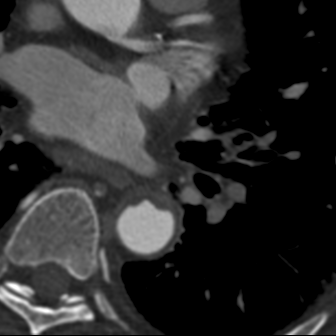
Transverse CT angiography image through the chest.
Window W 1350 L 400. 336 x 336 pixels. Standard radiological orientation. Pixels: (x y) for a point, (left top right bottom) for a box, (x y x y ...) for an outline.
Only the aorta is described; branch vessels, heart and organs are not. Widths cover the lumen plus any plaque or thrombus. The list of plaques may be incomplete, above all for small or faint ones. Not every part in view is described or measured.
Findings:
Descending thoracic aorta outline (139 187 158 189 168 197 174 209 172 234 154 252 132 250 120 238 116 227 118 203 125 194): non-enhancing thickening of the wall. Contrast-filled lumen: outline (145 201 160 211 169 211 172 216 172 234 154 252 136 252 118 234 118 219 123 211), on the posterior side, taking 70% of the vessel's area. Wall thickening: outline (139 187 158 189 168 197 172 209 160 210 145 199 137 206 127 206 117 216 118 203 123 196), on the anterior side, near 50 HU.
IMPRESSION
Non-enhancing wall thickening of the descending thoracic aorta.